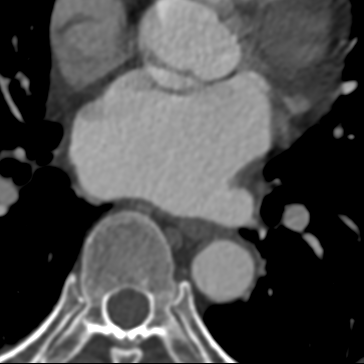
Transverse CT angiogram image through the chest.
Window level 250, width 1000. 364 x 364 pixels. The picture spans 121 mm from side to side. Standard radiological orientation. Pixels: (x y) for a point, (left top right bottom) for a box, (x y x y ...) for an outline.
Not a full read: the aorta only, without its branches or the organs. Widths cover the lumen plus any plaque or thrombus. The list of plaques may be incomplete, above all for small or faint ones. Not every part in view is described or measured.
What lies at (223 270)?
Lumen of the descending aorta.
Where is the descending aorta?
(193 241 252 298).
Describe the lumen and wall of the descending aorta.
Lumen: about 330 HU.
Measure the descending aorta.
Diameter about 20 mm.
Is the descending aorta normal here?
Not aneurysmal, dissected or narrowed.